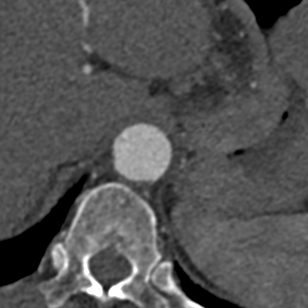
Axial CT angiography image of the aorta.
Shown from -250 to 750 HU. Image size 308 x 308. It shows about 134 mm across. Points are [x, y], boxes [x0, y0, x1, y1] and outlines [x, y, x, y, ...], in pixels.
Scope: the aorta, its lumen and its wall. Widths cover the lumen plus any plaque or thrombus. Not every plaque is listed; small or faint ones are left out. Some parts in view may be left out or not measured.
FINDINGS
Aorta [114, 124, 170, 179]: no aneurysm, dissection or stenosis, diameter about 25 mm. Patent lumen: about 390 HU.
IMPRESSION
No aneurysm, dissection or stenosis here.